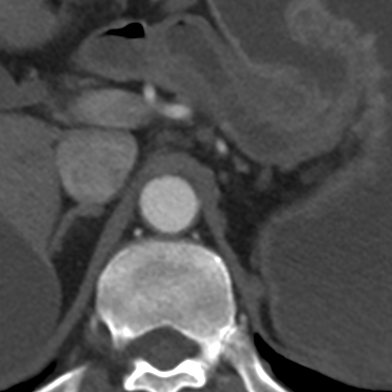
CT angiography of the aorta, axial slice.
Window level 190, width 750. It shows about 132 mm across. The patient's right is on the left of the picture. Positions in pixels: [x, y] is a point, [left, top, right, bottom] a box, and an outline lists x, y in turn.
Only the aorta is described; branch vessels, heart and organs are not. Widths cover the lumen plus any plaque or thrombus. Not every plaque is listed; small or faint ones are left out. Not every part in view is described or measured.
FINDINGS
Aorta outline [156, 177, 183, 179, 197, 199, 197, 212, 189, 224, 177, 232, 161, 232, 142, 215, 142, 189]: no aneurysm, dissection or stenosis, measuring 20 by 19 mm. Patent lumen: about 310 HU.
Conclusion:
No aneurysm, dissection or stenosis here.